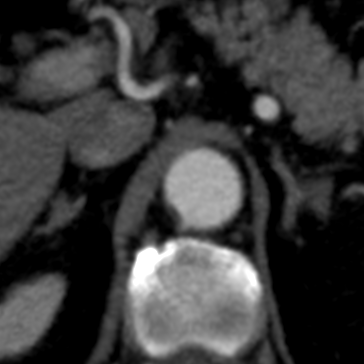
CT angiogram of the aorta, axial slice.
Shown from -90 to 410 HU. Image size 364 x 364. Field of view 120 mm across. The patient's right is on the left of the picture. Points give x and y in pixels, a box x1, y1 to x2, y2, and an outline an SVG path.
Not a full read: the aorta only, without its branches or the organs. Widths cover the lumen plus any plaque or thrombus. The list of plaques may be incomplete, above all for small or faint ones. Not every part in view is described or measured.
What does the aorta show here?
[{"segment": "aorta", "location": "outline M196 151L217 155L235 173L237 202L216 223H190L169 196L167 177L171 169Z", "finding": "not aneurysmal, dissected or narrowed", "size": "about 24 mm across"}]